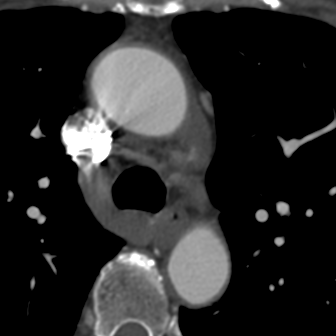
CT angiography of the chest, axial slice.
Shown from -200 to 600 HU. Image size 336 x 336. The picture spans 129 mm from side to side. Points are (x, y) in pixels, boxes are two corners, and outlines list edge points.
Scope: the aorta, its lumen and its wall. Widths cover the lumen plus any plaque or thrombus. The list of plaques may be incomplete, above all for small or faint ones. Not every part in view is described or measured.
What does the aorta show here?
Ascending aorta (94, 49)-(185, 133): single lumen, without aneurysm or stenosis, short axis about 32 mm (oblique cut). Patent lumen: about 320 HU.
Descending aorta (170, 230)-(227, 301): not aneurysmal, dissected or narrowed, short axis about 22 mm (oblique cut). Patent lumen: about 300 HU.